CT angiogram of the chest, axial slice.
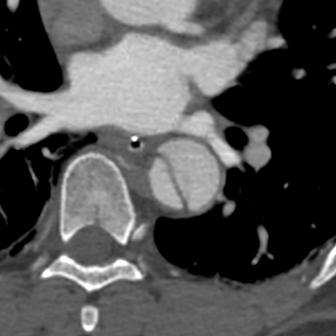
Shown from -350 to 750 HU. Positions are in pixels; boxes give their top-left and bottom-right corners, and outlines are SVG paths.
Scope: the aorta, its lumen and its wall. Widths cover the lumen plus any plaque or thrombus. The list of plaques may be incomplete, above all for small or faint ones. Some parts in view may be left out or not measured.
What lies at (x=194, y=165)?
False lumen of the descending aorta.
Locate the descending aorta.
x1=147 y1=139 x2=218 y2=210.
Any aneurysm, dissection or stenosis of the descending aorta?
Dissection.
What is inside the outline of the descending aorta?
True lumen: outline M156 158L168 166L166 171L173 174L171 181L174 184L177 179L182 180L184 188L175 187L181 208L168 206L154 196L149 171Z, on the right posterior side. False lumen: outline M179 139H193L197 144H202L218 164L213 197L197 210L190 208V196L183 180L174 174L165 153L158 151L168 141Z, on the left anterior side, near 390 HU.